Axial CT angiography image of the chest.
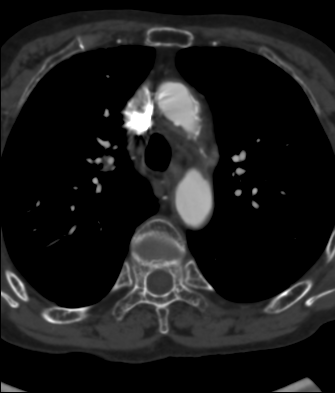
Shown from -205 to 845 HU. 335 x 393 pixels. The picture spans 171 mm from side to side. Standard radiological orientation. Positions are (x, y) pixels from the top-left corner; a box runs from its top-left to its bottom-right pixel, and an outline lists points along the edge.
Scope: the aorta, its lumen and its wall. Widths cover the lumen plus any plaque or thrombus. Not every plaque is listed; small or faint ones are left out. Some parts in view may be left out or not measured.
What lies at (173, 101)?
Lumen of the ascending aorta.
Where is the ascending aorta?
Outline (167, 81) (184, 85) (199, 101) (202, 119) (197, 138) (191, 138) (185, 130) (176, 130) (170, 126) (168, 118) (153, 103) (153, 97) (159, 86).
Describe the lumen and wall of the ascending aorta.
Lumen: about 510 HU.
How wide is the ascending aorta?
About 19 mm wide, cut at a slant.
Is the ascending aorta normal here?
No aneurysm, dissection or stenosis.
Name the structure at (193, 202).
Lumen of the descending aorta.
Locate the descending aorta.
Outline (190, 169) (195, 169) (210, 185) (210, 211) (198, 226) (187, 224) (179, 215) (176, 207) (176, 188).
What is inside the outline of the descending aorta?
Lumen: near 500 HU.
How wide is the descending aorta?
About 18 mm wide, cut at a slant.
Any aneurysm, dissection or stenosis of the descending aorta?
Single lumen, without aneurysm or stenosis.